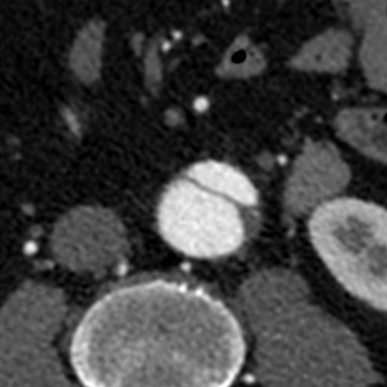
Transverse CT angiogram image through the abdomen.
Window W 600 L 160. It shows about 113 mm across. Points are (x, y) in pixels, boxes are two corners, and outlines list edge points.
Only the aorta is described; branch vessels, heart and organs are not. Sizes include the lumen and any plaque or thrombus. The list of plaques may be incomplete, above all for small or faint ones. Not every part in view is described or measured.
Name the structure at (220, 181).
True lumen of the abdominal aorta.
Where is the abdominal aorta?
(158, 162)-(261, 258).
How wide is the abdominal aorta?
30 x 28 mm.
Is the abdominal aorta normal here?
Dissected, with a true and a false lumen.
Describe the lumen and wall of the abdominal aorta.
True lumen: (220, 181), along the left anterior wall. False lumen: (197, 226), on the right posterior side, about 380 HU. Non-calcified wall material: outline (246, 215) (261, 219) (259, 231) (250, 240) (243, 227), on the left side.